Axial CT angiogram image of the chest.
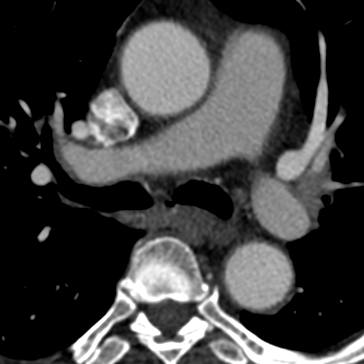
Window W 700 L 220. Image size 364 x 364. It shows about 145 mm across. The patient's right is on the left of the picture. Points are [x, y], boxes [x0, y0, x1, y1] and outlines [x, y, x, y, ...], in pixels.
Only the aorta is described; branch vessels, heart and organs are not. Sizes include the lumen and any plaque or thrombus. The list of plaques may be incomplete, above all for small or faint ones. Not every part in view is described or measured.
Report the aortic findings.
Ascending aorta [123, 24, 208, 112]: borderline calibre; not dissected or narrowed, measuring 36 by 34 mm.
Descending aorta [227, 244, 290, 306]: single lumen, without aneurysm or stenosis, 26 x 25 mm.